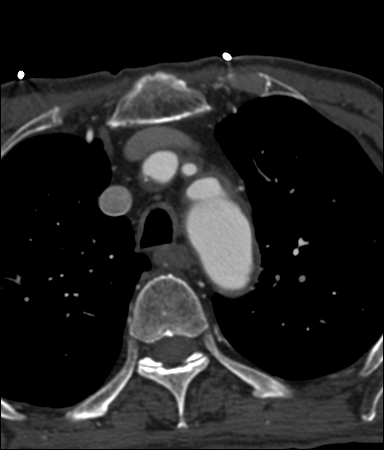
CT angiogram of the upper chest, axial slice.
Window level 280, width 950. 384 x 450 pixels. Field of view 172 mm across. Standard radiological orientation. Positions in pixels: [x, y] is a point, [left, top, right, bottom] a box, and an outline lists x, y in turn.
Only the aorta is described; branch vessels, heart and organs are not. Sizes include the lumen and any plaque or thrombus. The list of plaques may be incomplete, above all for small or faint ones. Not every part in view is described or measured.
FINDINGS
Aortic arch outline [202, 176, 211, 176, 215, 179, 225, 196, 248, 222, 251, 236, 251, 267, 248, 279, 242, 287, 225, 288, 214, 282, 189, 237, 188, 216, 195, 201, 188, 196, 188, 189]: no aneurysm, dissection or stenosis, seen along its length, about 26 mm in width.
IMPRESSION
No aneurysm, dissection or stenosis here.